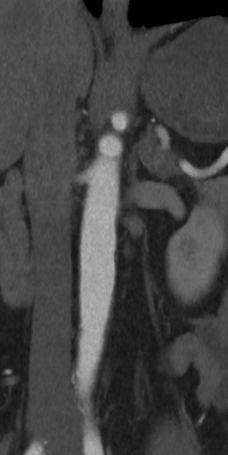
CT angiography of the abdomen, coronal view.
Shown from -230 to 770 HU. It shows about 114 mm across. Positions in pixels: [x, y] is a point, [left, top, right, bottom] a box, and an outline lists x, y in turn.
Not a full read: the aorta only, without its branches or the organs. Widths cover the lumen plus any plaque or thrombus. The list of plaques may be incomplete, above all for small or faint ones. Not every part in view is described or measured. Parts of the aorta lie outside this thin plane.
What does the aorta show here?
Abdominal aorta [77, 135, 120, 393]: no aneurysm, dissection or stenosis, only partly in this plane.